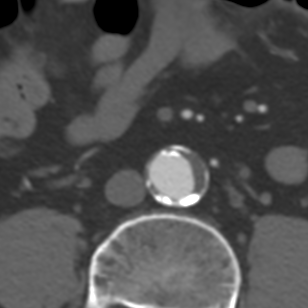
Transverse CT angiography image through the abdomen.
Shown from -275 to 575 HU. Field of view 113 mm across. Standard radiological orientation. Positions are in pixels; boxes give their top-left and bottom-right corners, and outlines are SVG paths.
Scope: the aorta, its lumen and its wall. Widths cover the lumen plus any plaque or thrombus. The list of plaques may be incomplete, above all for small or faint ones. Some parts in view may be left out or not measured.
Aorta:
Abdominal aorta outline M172 145L192 149L202 158L207 169V188L189 206L162 204L148 188L151 160L162 149Z: no aneurysm, dissection or stenosis, diameter about 22 mm. Contrast-filled lumen: outline M158 155L182 157L189 164L192 176L190 193L172 199L155 187L149 178L150 165Z, near 340 HU. Non-calcified wall material: (x=197, y=165), on the left side. Wall calcification: (x=173, y=153), along the anterior wall; (x=191, y=199), along the posterior wall.
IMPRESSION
No aneurysm, dissection or stenosis here. Atherosclerosis, with calcified and non-calcified wall material.